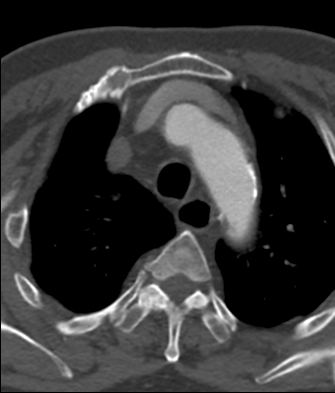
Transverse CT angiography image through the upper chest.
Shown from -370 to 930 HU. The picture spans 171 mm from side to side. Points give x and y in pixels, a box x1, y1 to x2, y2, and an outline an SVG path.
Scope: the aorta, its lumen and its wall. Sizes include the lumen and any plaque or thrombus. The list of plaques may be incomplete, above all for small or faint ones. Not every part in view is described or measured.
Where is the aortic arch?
Outline M185 101L202 109L241 141L245 157L256 176L257 197L252 220L241 239L229 235L228 224L220 218L210 189L189 150L168 139L166 114L174 105Z.
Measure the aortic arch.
Seen along its length, about 26 mm in width.
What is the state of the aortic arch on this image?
Not aneurysm-sized on this cut, with no dissection or stenosis.
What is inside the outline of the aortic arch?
Contrast-filled lumen: near 500 HU. Calcified plaque: (x=255, y=193).